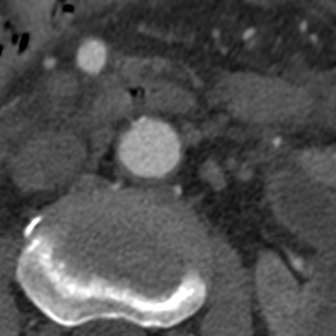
CT angiogram of the abdomen, axial slice.
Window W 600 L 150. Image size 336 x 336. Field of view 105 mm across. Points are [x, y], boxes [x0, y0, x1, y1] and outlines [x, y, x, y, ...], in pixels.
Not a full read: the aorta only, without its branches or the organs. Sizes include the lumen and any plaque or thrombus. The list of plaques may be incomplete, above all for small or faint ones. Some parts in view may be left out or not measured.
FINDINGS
Abdominal aorta outline [139, 117, 151, 117, 167, 124, 180, 141, 176, 169, 152, 187, 132, 185, 115, 170, 115, 134]: not aneurysmal, dissected or narrowed, measuring 22 by 21 mm. Contrast-filled lumen: outline [147, 119, 167, 124, 180, 141, 180, 159, 163, 176, 138, 176, 119, 159, 121, 137, 133, 124, 143, 124], about 230 HU. Non-calcified wall material: outline [120, 161, 138, 177, 165, 180, 152, 187, 133, 185, 115, 169], on the posterior side.
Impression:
No aneurysm, dissection or stenosis here. Atherosclerosis, with non-calcified plaque or thrombus.